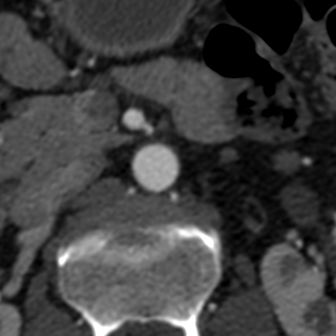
Transverse CT angiography image through the abdomen.
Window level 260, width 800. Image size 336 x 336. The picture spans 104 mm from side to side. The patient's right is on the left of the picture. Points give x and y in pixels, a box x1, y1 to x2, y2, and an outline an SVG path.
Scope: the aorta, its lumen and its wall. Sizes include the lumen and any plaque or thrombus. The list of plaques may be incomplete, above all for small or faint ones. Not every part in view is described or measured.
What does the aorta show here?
Abdominal aorta: outline M151 144L165 146L177 160V175L163 189H146L133 169L135 155Z
- finding: normal
- size: measuring 14 by 14 mm